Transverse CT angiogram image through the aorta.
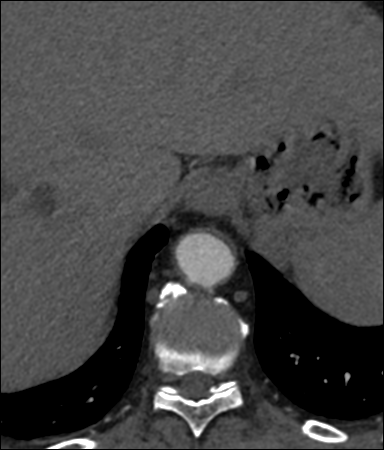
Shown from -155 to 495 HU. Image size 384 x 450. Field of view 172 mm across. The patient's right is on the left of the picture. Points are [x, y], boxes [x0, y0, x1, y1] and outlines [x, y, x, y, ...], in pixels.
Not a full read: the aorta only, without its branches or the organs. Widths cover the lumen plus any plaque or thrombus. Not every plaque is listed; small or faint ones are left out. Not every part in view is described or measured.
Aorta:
Aorta [177, 234, 231, 284]: not aneurysmal, dissected or narrowed, measuring 25 by 21 mm. Patent lumen: near 250 HU.
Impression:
No aneurysm, dissection or stenosis here.